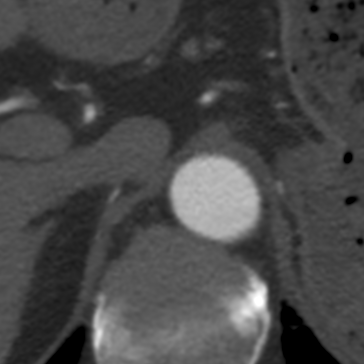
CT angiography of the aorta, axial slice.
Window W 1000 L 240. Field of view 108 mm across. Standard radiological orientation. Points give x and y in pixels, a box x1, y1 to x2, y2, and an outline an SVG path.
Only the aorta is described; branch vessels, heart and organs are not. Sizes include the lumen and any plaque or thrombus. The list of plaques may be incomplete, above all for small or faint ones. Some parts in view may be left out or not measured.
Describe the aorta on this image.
Aorta: x1=171 y1=156 x2=258 y2=240
- finding: normal
- size: measuring 28 by 24 mm